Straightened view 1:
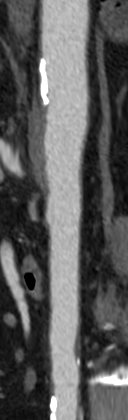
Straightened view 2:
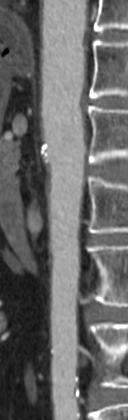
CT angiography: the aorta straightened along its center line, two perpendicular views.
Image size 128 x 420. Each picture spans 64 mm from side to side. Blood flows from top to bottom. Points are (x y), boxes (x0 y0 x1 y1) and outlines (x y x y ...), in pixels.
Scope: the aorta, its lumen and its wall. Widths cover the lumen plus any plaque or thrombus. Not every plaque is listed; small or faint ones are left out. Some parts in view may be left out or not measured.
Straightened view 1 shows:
Aorta from the descending thoracic part to the abdominal part outline (44 0 86 0 84 36 90 40 84 81 91 109 81 168 86 173 78 183 74 419 49 419 55 395 51 191 43 190 50 182 42 178 47 170 38 157): no aneurysm, dissection or stenosis, up to about 22 mm wide on this picture. Non-calcified wall material: outline (41 134 44 135 44 151 47 159 46 167 42 169 39 166 41 159 38 157); (77 348); (81 174). Calcified plaque: (42 69); (53 403).
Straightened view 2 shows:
Aorta from the descending thoracic part to the abdominal part outline (44 0 85 0 88 30 82 134 87 163 78 202 74 304 79 419 56 419 53 398 47 318 53 275 46 254 52 251 52 205 44 193 46 145 38 130 44 125 44 71 37 64 44 59): single lumen, without aneurysm or stenosis, greatest width here about 22 mm. Non-calcified wall material: (48 185); (82 102). Calcified plaque: (43 152); (77 393).
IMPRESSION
No aneurysm, dissection or stenosis here. Atherosclerosis, with calcified plaque and non-calcified plaque or thrombus.